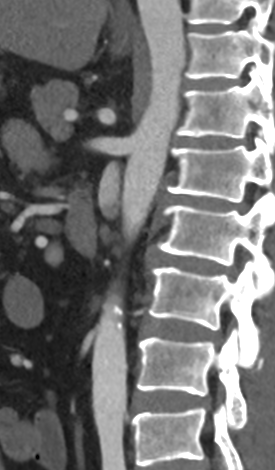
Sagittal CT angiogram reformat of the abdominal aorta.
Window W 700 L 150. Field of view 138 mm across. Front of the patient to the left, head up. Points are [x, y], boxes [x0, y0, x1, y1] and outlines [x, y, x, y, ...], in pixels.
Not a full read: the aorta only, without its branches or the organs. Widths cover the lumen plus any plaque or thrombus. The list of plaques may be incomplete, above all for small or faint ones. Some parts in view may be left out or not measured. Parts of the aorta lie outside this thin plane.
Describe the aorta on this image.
Aorta from the descending thoracic part to the abdominal part outline [138, 0, 178, 0, 178, 9, 185, 15, 179, 17, 183, 65, 178, 73, 178, 108, 169, 132, 162, 171, 142, 222, 136, 231, 128, 231, 123, 197, 131, 154, 125, 150, 125, 145, 137, 131, 151, 103, 154, 69]: single lumen, without aneurysm or stenosis, greatest width here about 18 mm.
Abdominal aorta outline [107, 304, 116, 304, 122, 313, 116, 318, 118, 320, 116, 329, 122, 332, 126, 365, 121, 436, 100, 436, 93, 406, 95, 402, 93, 400, 95, 381, 93, 379, 93, 358, 97, 327]: single lumen, without aneurysm or stenosis, greatest width here about 16 mm. Wall calcification: [116, 309].
Left iliac artery outline [100, 437, 120, 437, 124, 469, 104, 469]: no aneurysm, dissection or stenosis.